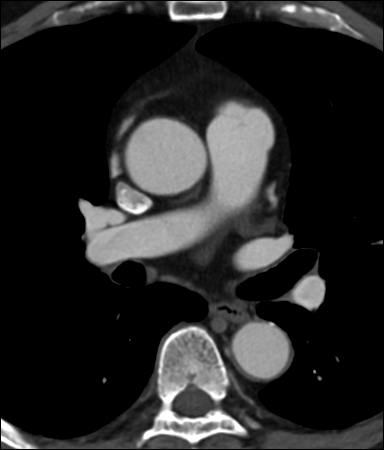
CT angiography of the chest, axial slice.
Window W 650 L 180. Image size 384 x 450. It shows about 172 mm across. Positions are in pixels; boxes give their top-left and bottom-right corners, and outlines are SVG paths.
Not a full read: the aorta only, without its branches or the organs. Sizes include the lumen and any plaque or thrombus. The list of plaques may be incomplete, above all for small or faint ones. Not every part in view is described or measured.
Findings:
Ascending aorta outline M152 120L179 123L192 132L201 144L204 151L203 170L197 179L185 188L169 192L150 191L143 188L132 176L128 166L129 144L138 129Z: no aneurysm, dissection or stenosis, about 34 mm across.
Descending aorta outline M249 324H273L282 334L287 345V354L282 367L275 374L267 377L250 375L237 366L233 358L234 341Z: not aneurysmal, dissected or narrowed, measuring 25 by 24 mm. Patent lumen: near 260 HU.
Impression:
No aneurysm, dissection or stenosis here.